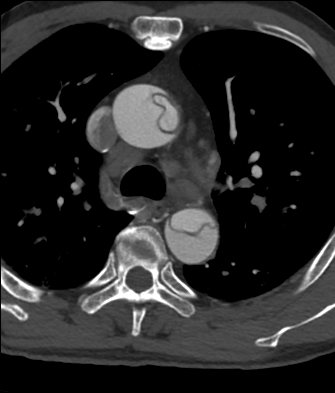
CT angiography of the chest, axial slice.
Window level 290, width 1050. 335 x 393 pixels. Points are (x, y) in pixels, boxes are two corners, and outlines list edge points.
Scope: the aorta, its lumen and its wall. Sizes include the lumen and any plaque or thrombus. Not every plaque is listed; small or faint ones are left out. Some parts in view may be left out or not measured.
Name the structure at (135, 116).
False lumen of the ascending aorta.
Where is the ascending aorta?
(113, 85)-(177, 147).
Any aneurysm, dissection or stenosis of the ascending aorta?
Dissection.
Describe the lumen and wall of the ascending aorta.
True lumen: outline (157, 96) (164, 97) (170, 104) (168, 106) (172, 106) (176, 110) (177, 123) (172, 130) (165, 130) (159, 125) (162, 114) (159, 114) (156, 106) (160, 106) (164, 111) (166, 107) (156, 102), on the left side, about 410 HU. False lumen: (135, 116), about 420 HU.
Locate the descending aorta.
(165, 208)-(218, 264).
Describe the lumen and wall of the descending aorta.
True lumen: (188, 220), on the anterior side, about 420 HU. False lumen: (191, 248), on the posterior side, near 360 HU.
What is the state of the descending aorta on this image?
Dissection.
The ascending aorta is involved: Stanford type A.